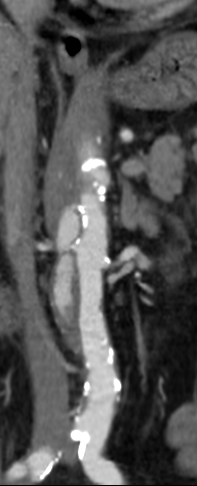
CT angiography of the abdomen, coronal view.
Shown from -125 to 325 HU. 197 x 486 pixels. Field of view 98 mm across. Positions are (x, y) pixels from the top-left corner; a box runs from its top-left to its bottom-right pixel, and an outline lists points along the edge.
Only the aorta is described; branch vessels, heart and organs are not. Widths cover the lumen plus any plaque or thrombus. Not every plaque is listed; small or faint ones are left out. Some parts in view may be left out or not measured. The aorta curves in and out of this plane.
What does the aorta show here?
Abdominal aorta outline (71, 123) (92, 123) (106, 144) (98, 148) (108, 176) (100, 209) (110, 259) (102, 261) (98, 307) (120, 381) (106, 442) (80, 442) (88, 438) (67, 432) (83, 401) (88, 371) (59, 327) (49, 284) (65, 240) (59, 223) (67, 206) (55, 201) (65, 193) (57, 179) (64, 169) (57, 167): part of a dissection that this cut does not show well, cut off-center by this plane. True lumen: outline (89, 185) (106, 221) (98, 307) (106, 331) (101, 342) (109, 344) (107, 362) (116, 375) (111, 389) (117, 399) (111, 401) (104, 440) (93, 440) (86, 428) (73, 429) (92, 392) (74, 250) (89, 225) (89, 208) (80, 197), about 220 HU. False lumen: outline (66, 253) (71, 256) (72, 260) (71, 302) (61, 311) (55, 303) (56, 296) (53, 289) (57, 282) (57, 266) (61, 257); outline (73, 204) (78, 209) (76, 214) (81, 218) (78, 234) (71, 241) (72, 245) (68, 250) (60, 252) (59, 248) (64, 245) (65, 240) (65, 233) (59, 227) (60, 219) (64, 209). Non-calcified wall material: (53, 282); outline (73, 263) (78, 269) (79, 276) (78, 325) (81, 348) (72, 347) (69, 344) (53, 309) (56, 306) (63, 313) (65, 307) (72, 302); outline (72, 123) (92, 124) (100, 153) (96, 154) (91, 140) (83, 144) (79, 151) (79, 172) (89, 183) (79, 196) (79, 205) (75, 202) (64, 205) (57, 201) (65, 193) (59, 189) (57, 177) (64, 170) (60, 166) (67, 147) (63, 143). Calcified plaque: (76, 435); (81, 209); (95, 163); (101, 191); (110, 360); (118, 385).